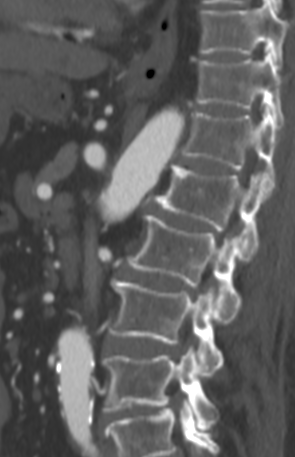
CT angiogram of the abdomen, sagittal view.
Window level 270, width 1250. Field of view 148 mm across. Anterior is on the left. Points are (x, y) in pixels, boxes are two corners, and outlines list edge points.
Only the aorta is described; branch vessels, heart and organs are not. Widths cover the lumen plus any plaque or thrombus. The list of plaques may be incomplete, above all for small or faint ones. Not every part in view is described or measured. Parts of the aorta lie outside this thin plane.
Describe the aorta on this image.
[{"segment": "abdominal aorta", "location": "outline (165, 109) (177, 109) (183, 116) (182, 130) (173, 157) (166, 163) (166, 170) (159, 174) (157, 182) (145, 193) (139, 205) (120, 220) (108, 220) (104, 217) (98, 198) (100, 191) (111, 182) (110, 173) (127, 146) (146, 123)", "finding": "no aneurysm, dissection or stenosis", "size": "greatest width here about 22 mm"},
{"segment": "abdominal aorta", "location": "outline (70, 323) (77, 323) (85, 327) (94, 356) (95, 367) (91, 374) (90, 391) (94, 394) (91, 425) (85, 425) (83, 422) (67, 422) (60, 415) (63, 409) (56, 390) (60, 376) (56, 375) (55, 364) (51, 356) (57, 354) (57, 344) (64, 326)", "finding": "not aneurysmal, dissected or narrowed", "size": "greatest width here about 19 mm", "lumen": "outline (68, 328) (78, 328) (79, 337) (89, 343) (92, 350) (89, 353) (87, 366) (91, 374) (91, 381) (87, 384) (88, 415) (83, 422) (67, 422) (61, 401) (64, 391) (59, 385) (61, 363) (57, 354) (57, 344) (62, 332)", "non-calcified plaque or thrombus": "(73, 325)", "calcified plaque": "(58, 368); (89, 419); (92, 363)"}]